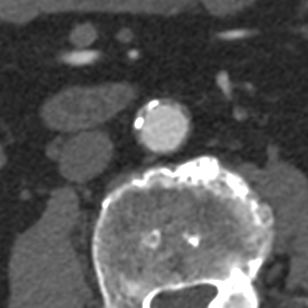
Transverse CT angiogram image through the abdomen.
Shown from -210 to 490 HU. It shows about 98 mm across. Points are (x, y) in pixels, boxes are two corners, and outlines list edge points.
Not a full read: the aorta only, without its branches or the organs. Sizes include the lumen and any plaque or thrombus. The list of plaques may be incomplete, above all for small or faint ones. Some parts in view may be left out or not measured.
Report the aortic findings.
Abdominal aorta (133, 98)-(189, 154): single lumen, without aneurysm or stenosis, measuring 18 by 18 mm. Contrast-filled lumen: outline (158, 104) (179, 108) (187, 119) (185, 136) (174, 149) (154, 151) (141, 140) (143, 117), about 290 HU. Calcified plaque: (139, 122), on the right anterior side.